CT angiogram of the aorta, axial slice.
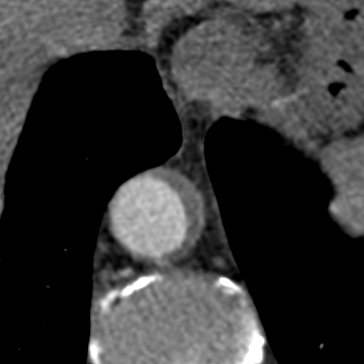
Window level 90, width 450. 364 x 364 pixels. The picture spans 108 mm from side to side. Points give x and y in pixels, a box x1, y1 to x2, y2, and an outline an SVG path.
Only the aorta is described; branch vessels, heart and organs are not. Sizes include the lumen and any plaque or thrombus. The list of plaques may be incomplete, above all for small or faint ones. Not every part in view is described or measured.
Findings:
Aorta x1=111 y1=166 x2=209 y2=261: not aneurysmal, dissected or narrowed, diameter about 29 mm. Contrast-filled lumen: (x=149, y=217), along the right wall, about 170 HU. Non-calcified wall material: (x=194, y=200), along the left wall, about 40 HU.
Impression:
No aneurysm, dissection or stenosis here. Atherosclerosis, with non-calcified plaque or thrombus.